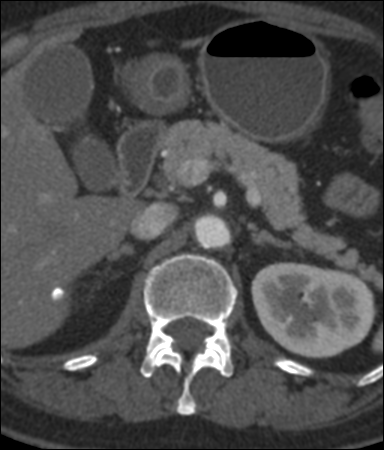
Transverse CT angiography image through the abdomen.
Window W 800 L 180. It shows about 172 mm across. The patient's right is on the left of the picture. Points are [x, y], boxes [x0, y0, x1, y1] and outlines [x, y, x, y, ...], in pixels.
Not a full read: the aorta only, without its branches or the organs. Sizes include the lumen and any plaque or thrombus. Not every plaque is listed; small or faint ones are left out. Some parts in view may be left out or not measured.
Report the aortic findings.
Abdominal aorta: [191, 212, 230, 251]
- finding: not aneurysmal, dissected or narrowed
- size: 18 x 18 mm
- contrast-filled lumen: [212, 231], near 350 HU